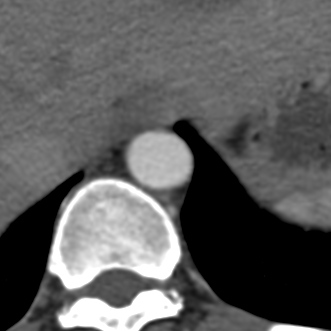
Transverse CT angiogram image through the aorta.
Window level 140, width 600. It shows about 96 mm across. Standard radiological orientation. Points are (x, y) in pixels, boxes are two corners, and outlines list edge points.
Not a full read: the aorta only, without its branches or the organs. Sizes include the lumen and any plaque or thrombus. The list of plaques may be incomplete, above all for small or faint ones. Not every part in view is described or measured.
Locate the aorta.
Outline (142, 134) (170, 134) (184, 143) (189, 153) (189, 171) (182, 181) (172, 186) (149, 186) (132, 174) (130, 148).
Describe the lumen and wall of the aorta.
Contrast-filled lumen: near 270 HU.
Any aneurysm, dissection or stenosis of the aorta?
Unremarkable.
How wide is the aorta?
18 x 15 mm.